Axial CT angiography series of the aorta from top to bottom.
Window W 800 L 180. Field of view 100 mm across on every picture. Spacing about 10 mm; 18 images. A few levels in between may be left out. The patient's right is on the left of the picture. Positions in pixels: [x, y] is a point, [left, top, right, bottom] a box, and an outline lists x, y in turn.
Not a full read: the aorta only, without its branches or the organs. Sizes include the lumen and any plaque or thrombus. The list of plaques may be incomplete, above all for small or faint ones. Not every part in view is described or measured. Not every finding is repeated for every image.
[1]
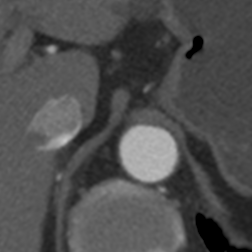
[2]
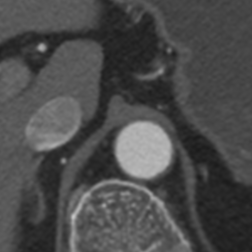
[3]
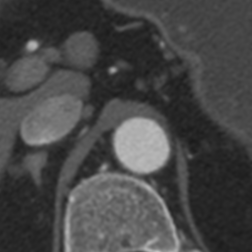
Image 2. Aorta outline [138, 121, 157, 124, 171, 144, 169, 164, 152, 177, 132, 176, 123, 169, 116, 155, 119, 133]: no aneurysm, dissection or stenosis, about 23 mm across.
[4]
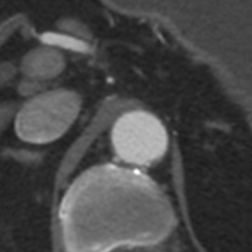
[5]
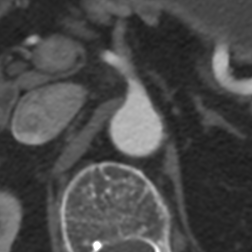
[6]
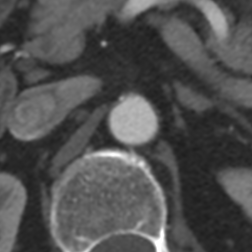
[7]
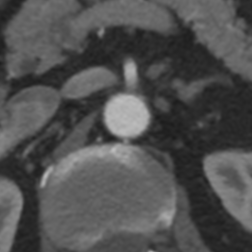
Image 7. Abdominal aorta outline [114, 96, 133, 96, 144, 103, 147, 123, 139, 133, 118, 135, 107, 126, 106, 106]: single lumen, without aneurysm or stenosis, about 17 mm across.
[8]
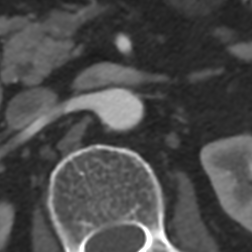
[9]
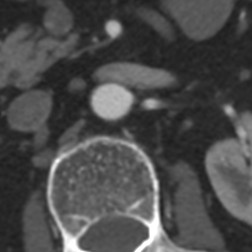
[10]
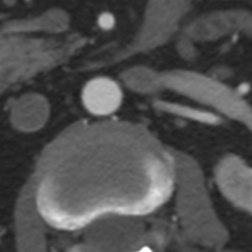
Image 8. Abdominal aorta outline [111, 89, 125, 89, 140, 101, 142, 113, 130, 127, 110, 127, 94, 110, 92, 96, 96, 92]: not aneurysmal, dissected or narrowed, short axis about 15 mm (oblique cut).
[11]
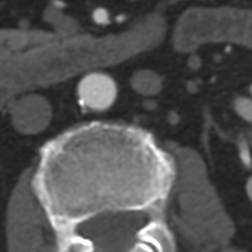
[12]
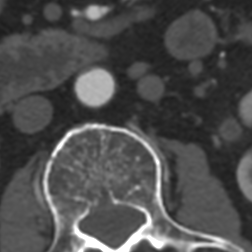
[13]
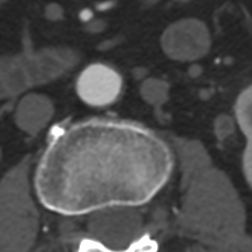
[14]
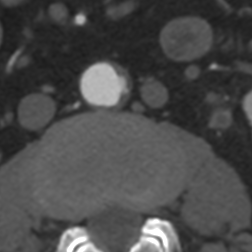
Image 12. Abdominal aorta outline [94, 69, 104, 70, 111, 77, 113, 91, 103, 103, 88, 105, 79, 98, 75, 84, 81, 75]: single lumen, without aneurysm or stenosis, about 15 mm across.
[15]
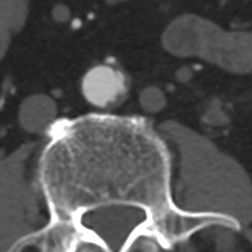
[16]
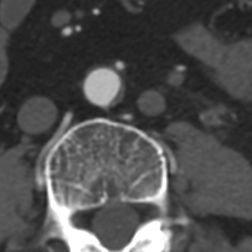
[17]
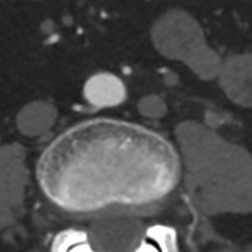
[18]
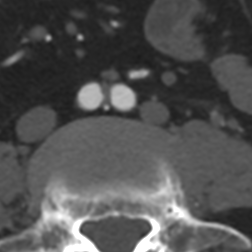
Image 15. Abdominal aorta outline [104, 62, 115, 62, 130, 76, 130, 93, 118, 105, 96, 105, 84, 93, 85, 74]: single lumen, without aneurysm or stenosis, about 18 mm across. Patent lumen: [101, 84]. Non-calcified wall material: [121, 97], along the left wall.
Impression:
No aneurysm, dissection or stenosis on these images. Atherosclerosis, with non-calcified plaque or thrombus.